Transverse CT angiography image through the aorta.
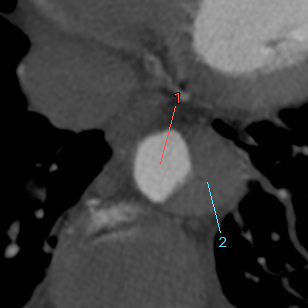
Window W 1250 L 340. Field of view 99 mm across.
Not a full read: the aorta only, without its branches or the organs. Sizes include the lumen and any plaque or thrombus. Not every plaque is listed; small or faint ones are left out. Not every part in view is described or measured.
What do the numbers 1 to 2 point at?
1. True lumen of the aorta.
2. Non-calcified plaque or thrombus in the aorta.
Dissection of the aorta.